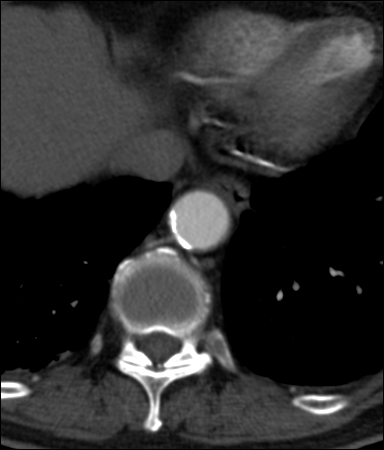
Axial CT angiography image of the chest.
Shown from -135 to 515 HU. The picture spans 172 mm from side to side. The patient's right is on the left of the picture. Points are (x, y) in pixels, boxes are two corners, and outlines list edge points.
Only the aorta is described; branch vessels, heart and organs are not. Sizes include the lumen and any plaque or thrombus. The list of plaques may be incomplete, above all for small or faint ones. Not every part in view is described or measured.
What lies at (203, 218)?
Patent lumen of the descending aorta.
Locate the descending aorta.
(170, 192)-(227, 249).
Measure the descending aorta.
About 26 mm across.
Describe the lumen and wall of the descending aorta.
Patent lumen: near 290 HU. Wall calcification: (185, 245), on the right posterior side.
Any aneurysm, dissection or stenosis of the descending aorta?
Not aneurysmal, dissected or narrowed.